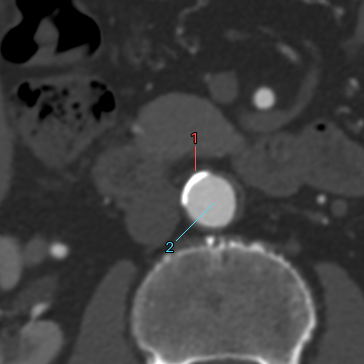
Axial CT angiography image of the abdomen.
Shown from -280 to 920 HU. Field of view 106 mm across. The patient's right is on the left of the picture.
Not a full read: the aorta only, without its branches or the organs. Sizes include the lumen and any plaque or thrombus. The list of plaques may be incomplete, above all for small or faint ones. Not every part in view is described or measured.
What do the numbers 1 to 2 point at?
1. Calcified plaque in the abdominal aorta.
2. Patent lumen of the abdominal aorta.
No aneurysm, dissection or stenosis here. Atherosclerosis, with calcified and non-calcified wall material.